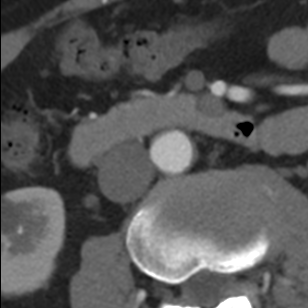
CT angiogram of the abdomen, axial slice.
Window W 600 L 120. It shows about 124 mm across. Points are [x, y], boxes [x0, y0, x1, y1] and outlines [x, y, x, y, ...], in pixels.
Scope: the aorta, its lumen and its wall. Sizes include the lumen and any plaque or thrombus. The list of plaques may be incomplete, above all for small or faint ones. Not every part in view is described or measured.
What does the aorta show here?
Abdominal aorta: [150, 130, 195, 173]
- finding: not aneurysmal, dissected or narrowed
- size: 19 x 18 mm